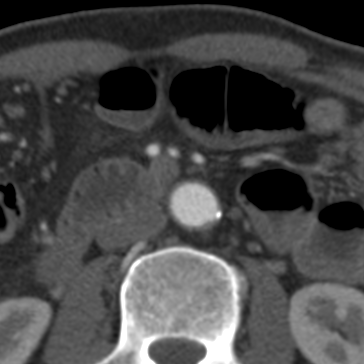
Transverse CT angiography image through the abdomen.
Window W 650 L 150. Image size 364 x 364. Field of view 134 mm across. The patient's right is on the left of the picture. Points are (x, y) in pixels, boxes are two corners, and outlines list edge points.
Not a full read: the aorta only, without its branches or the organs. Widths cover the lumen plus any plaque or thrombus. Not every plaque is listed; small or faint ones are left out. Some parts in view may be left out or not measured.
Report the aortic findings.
[{"segment": "abdominal aorta", "location": "(172, 183)-(221, 230)", "finding": "not aneurysmal, dissected or narrowed", "size": "about 16 mm wide, cut at a slant", "non-calcified plaque or thrombus": "(206, 225), on the posterior side", "wall calcification": "(218, 214), along the left wall"}]